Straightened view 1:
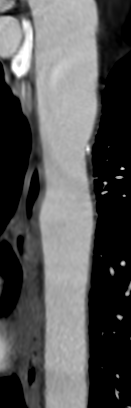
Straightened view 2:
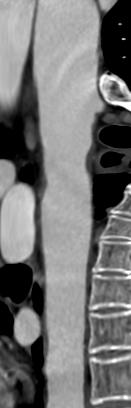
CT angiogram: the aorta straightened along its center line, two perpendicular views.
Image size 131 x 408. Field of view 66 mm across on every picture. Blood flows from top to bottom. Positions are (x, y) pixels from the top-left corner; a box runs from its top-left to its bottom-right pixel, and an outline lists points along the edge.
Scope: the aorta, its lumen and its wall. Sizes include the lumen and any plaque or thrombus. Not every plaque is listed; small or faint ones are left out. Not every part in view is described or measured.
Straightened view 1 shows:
Aorta from the ascending part to the descending thoracic part (30, 0)-(97, 407): not aneurysmal, dissected or narrowed, greatest width here about 30 mm. Calcified plaque: (87, 149).
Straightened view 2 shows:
Aorta from the ascending part to the descending thoracic part (34, 0)-(98, 407): not aneurysmal, dissected or narrowed, up to about 31 mm wide on this picture.
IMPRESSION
No aneurysm, dissection or stenosis here. Atherosclerosis, with aortic wall calcification.